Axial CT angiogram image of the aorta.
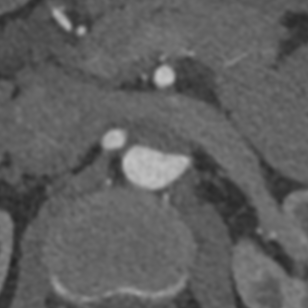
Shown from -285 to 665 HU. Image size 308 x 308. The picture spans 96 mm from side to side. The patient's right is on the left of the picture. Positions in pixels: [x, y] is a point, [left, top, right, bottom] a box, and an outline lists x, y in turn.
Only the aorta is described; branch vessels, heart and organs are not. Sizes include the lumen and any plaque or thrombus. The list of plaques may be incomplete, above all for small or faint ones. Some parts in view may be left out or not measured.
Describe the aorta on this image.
Aorta [120, 127, 186, 188]: dissection, 21 x 19 mm. True lumen: [148, 168], on the posterior side. Non-calcified wall material: [159, 139], on the anterior side.